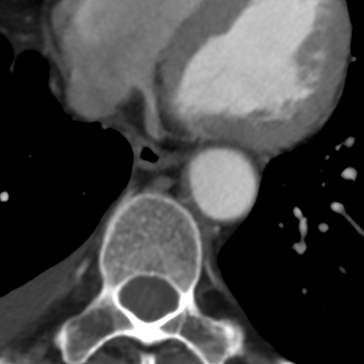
CT angiogram of the chest, axial slice.
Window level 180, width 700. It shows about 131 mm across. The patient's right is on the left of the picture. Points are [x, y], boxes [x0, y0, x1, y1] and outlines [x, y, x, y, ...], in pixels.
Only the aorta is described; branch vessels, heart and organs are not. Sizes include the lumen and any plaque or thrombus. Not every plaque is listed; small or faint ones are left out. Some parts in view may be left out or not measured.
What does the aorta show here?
Descending aorta [193, 151, 253, 217]: not aneurysmal, dissected or narrowed, diameter about 23 mm.